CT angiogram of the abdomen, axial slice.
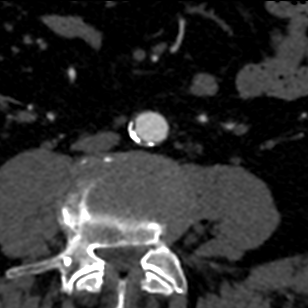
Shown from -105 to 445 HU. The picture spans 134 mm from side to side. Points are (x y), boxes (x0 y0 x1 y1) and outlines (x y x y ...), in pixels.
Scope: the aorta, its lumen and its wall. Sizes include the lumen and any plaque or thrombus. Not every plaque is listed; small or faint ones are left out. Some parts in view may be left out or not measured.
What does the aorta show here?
Abdominal aorta outline (145 112 160 115 166 123 165 136 153 145 137 144 129 134 129 123): no aneurysm, dissection or stenosis, 17 x 15 mm. Wall calcification: (133 135), along the right posterior wall.